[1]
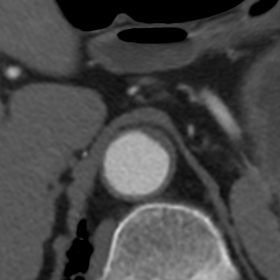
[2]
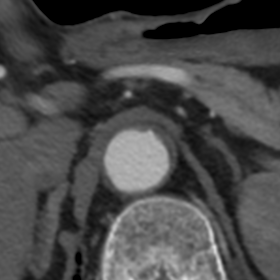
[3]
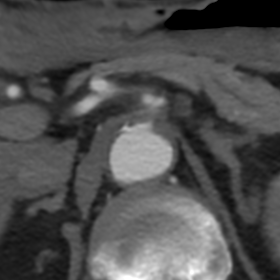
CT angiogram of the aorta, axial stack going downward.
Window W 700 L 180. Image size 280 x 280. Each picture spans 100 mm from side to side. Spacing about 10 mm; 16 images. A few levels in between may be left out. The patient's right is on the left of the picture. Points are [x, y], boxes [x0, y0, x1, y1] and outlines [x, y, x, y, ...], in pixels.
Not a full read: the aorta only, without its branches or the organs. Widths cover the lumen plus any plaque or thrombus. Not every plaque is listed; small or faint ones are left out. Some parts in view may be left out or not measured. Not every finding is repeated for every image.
Image 2. Aorta outline [130, 124, 145, 124, 159, 130, 168, 139, 174, 153, 174, 167, 168, 181, 158, 191, 145, 196, 130, 196, 117, 191, 103, 173, 105, 143, 117, 130]: no aneurysm, dissection or stenosis, about 26 mm across. Contrast-filled lumen: [135, 161]. Non-calcified plaque or thrombus: [142, 127], on the anterior side; [144, 193], on the posterior side.
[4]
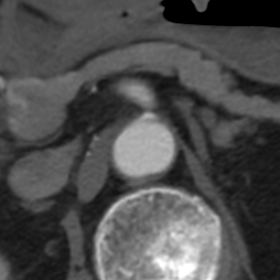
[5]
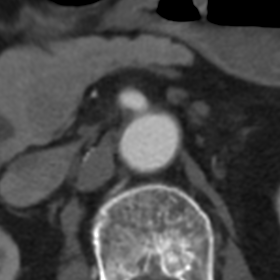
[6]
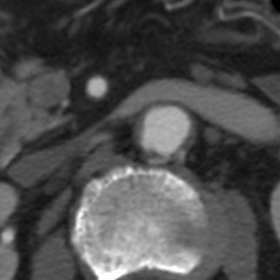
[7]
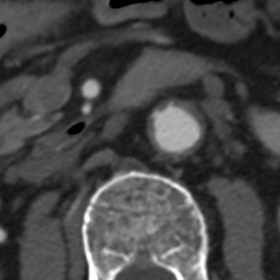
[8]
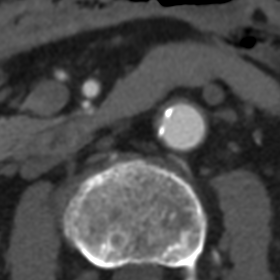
Image 7. Abdominal aorta outline [169, 102, 190, 105, 202, 123, 200, 140, 181, 155, 160, 151, 148, 133, 152, 113]: wall thickening from plaque or thrombus, without a tight stenosis, 20 x 19 mm. Contrast-filled lumen: [176, 130], 65% of the cross-section. Non-calcified plaque or thrombus: [151, 130], on the right side; [189, 109], on the left anterior side.
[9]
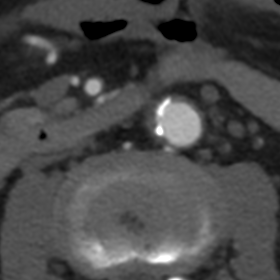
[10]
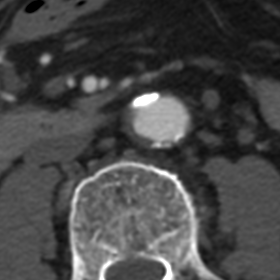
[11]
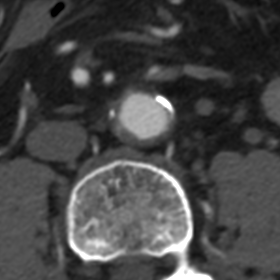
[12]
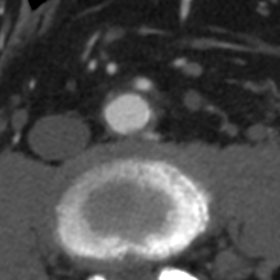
Image 12. Abdominal aorta outline [122, 81, 142, 85, 153, 96, 157, 108, 153, 127, 142, 138, 130, 142, 111, 138, 100, 127, 96, 115, 100, 96, 111, 85]: thickened wall, lumen only mildly narrowed, diameter about 22 mm. Contrast-filled lumen: [127, 113], taking 45% of the vessel's area. Non-calcified plaque or thrombus: [115, 91], around most of the circumference.
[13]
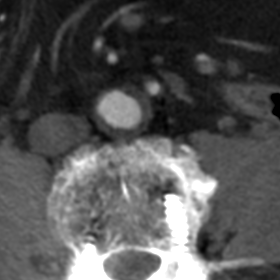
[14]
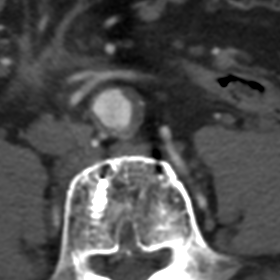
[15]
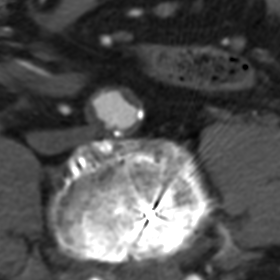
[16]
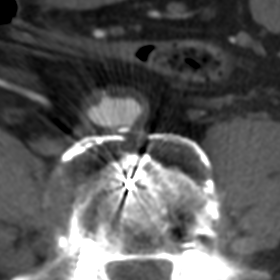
Image 16. Abdominal aorta outline [113, 87, 134, 87, 146, 95, 149, 117, 141, 129, 127, 134, 102, 134, 90, 126, 88, 100, 94, 92]: wall thickened by plaque or thrombus, with at most mild narrowing of the lumen, 23 x 17 mm. Contrast-filled lumen: [116, 113], taking 45% of the vessel's area. Non-calcified plaque or thrombus: [105, 130], on the right posterior side; [126, 94], on the left anterior side.
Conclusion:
Wall thickening (plaque or thrombus) of the aorta, seen from images 6 to 16. Calcified plaque and non-calcified plaque or thrombus.